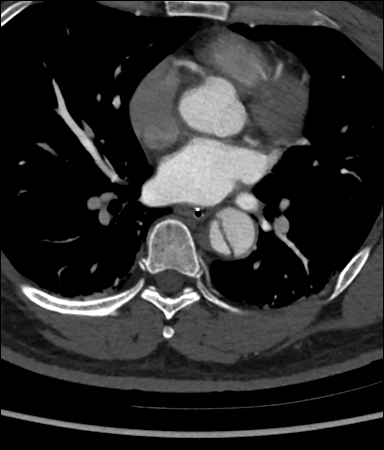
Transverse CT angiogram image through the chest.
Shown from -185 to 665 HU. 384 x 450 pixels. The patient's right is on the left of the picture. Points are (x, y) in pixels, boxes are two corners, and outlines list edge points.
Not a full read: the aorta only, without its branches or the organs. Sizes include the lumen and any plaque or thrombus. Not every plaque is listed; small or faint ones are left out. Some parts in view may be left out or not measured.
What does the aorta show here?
Descending aorta: outline (223, 209) (239, 210) (251, 219) (254, 228) (254, 239) (247, 252) (239, 255) (231, 252) (224, 254) (210, 246) (204, 233) (204, 227) (210, 224)
- finding: dissection
- true lumen: outline (213, 221) (218, 224) (222, 238) (230, 251) (228, 254) (224, 254) (212, 247) (209, 235) (210, 225), on the right posterior side, about 410 HU
- false lumen: (238, 227), along the left anterior wall, near 390 HU
- non-calcified plaque or thrombus: (207, 230), on the right side